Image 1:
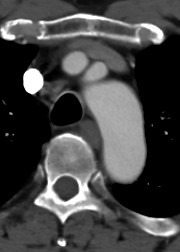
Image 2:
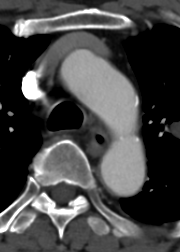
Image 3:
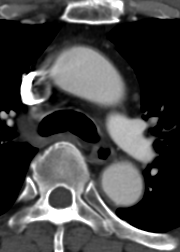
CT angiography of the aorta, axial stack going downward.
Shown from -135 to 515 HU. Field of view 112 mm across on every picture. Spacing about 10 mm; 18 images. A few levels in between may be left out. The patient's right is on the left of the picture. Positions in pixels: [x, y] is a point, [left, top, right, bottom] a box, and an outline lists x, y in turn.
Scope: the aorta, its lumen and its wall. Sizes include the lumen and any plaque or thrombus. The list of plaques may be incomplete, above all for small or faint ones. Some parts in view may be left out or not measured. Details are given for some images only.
Image 3. Ascending aorta [50, 46, 123, 105]: single lumen, without aneurysm or stenosis, about 31 mm wide, cut at a slant. Descending thoracic aorta [97, 162, 142, 205]: no aneurysm, dissection or stenosis, measuring 28 by 27 mm. Non-calcified wall material: [105, 197], along the right posterior wall.
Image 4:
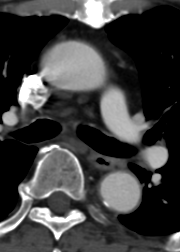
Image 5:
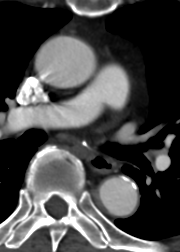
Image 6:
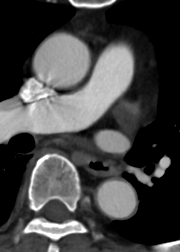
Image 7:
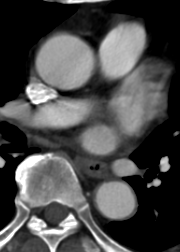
Image 7. Ascending aorta [36, 34, 94, 89]: slightly wide (borderline), with no dissection or stenosis, 37 x 35 mm. Descending thoracic aorta [93, 181, 134, 218]: no aneurysm, dissection or stenosis, measuring 27 by 24 mm.
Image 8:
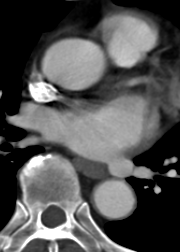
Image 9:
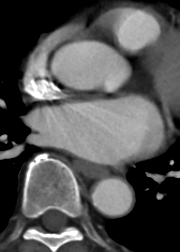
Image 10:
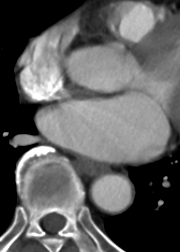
Image 10. Descending thoracic aorta [91, 174, 131, 212]: single lumen, without aneurysm or stenosis, measuring 26 by 24 mm.
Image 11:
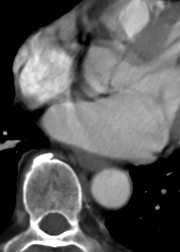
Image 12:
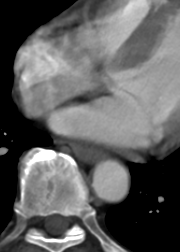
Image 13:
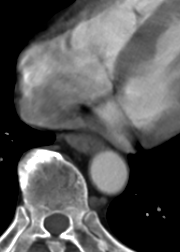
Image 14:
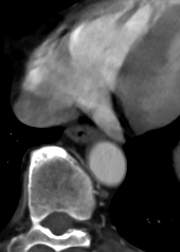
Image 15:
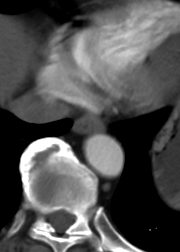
Image 14. Descending thoracic aorta [86, 142, 127, 187]: not aneurysmal, dissected or narrowed, short axis about 24 mm (oblique cut).
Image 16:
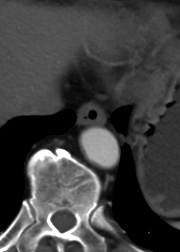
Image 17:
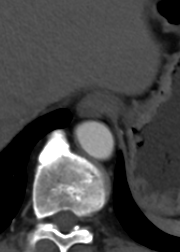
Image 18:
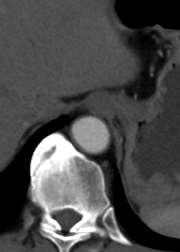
Image 18. Aorta [71, 117, 109, 154]: single lumen, without aneurysm or stenosis, 26 x 22 mm.
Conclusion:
Borderline calibre of the ascending aorta, seen from images 5 to 7. No dissection or stenosis on these images. Atherosclerosis, with calcified and non-calcified wall material.